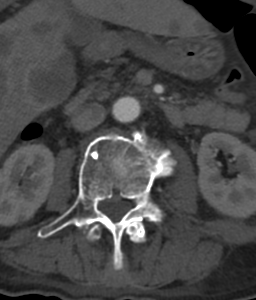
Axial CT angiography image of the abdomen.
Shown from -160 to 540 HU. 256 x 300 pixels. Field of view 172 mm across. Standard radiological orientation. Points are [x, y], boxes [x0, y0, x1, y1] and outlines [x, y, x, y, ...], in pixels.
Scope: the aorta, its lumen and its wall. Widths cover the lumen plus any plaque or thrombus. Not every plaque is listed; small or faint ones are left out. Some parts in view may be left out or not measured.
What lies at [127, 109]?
Patent lumen of the abdominal aorta.
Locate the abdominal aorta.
Outline [123, 98, 132, 98, 138, 104, 137, 115, 132, 119, 120, 120, 114, 114, 114, 105].
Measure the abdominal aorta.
Measuring 18 by 15 mm.
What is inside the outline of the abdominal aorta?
Patent lumen: about 260 HU.
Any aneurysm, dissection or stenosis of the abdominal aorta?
Not aneurysmal, dissected or narrowed.